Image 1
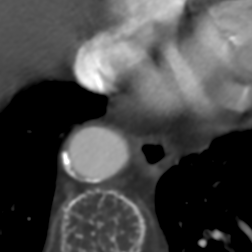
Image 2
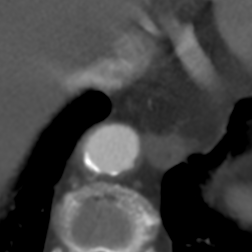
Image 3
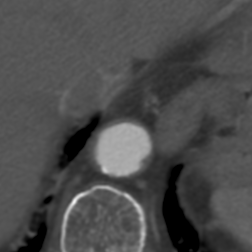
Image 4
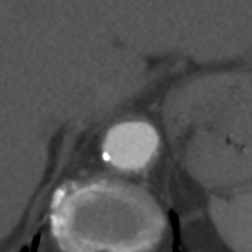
Consecutive axial CT angiography images running from head to feet.
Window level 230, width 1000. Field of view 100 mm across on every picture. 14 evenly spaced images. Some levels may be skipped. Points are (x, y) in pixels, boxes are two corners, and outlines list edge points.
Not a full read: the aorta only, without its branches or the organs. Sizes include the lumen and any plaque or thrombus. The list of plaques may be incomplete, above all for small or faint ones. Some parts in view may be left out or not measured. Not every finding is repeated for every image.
Image 3. Descending aorta (89, 119)-(154, 177): single lumen, without aneurysm or stenosis, 26 x 23 mm. Contrast-filled lumen: (123, 146). Non-calcified plaque or thrombus: (92, 147), on the right side; (146, 162), on the left posterior side.
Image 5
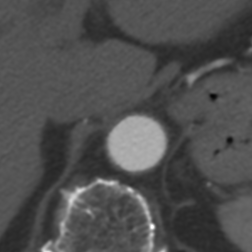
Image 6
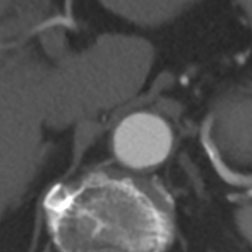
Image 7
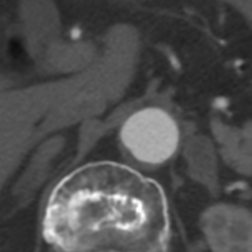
Image 7. Aorta (119, 107)-(179, 167): not aneurysmal, dissected or narrowed, measuring 25 by 23 mm. Non-calcified plaque or thrombus: (132, 159), along the right posterior wall.
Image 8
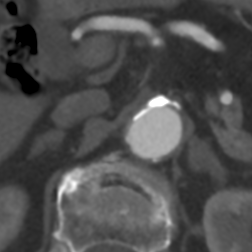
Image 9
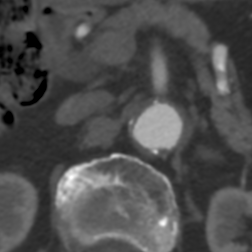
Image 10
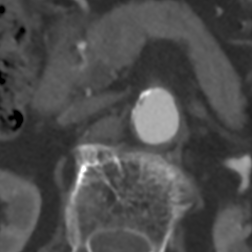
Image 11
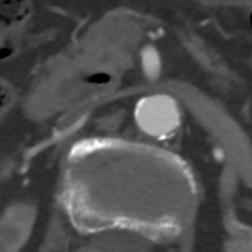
Image 10. Abdominal aorta (129, 87)-(181, 145): single lumen, without aneurysm or stenosis, diameter about 22 mm. Contrast-filled lumen: (157, 121). Calcified plaque: (147, 93), along the right anterior wall.
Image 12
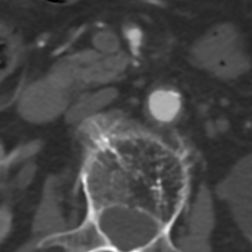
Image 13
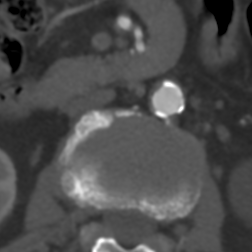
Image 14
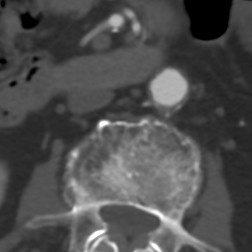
Image 14. Abdominal aorta (150, 69)-(187, 113): not aneurysmal, dissected or narrowed, measuring 18 by 15 mm. Contrast-filled lumen: (169, 88). Non-calcified plaque or thrombus: (171, 110), on the posterior side.
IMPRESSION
No aneurysm, dissection or stenosis on these images. Atherosclerosis, with calcified and non-calcified wall material.